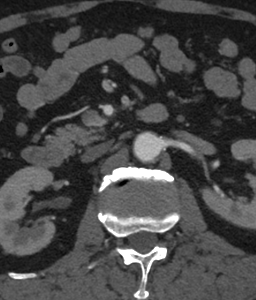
Transverse CT angiography image through the abdomen.
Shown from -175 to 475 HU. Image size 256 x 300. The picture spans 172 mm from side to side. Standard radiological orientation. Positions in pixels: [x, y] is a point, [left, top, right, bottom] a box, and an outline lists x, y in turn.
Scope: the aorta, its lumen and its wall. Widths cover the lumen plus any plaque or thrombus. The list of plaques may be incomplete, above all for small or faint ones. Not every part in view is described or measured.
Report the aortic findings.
Abdominal aorta [135, 134, 160, 159]: not aneurysmal, dissected or narrowed, 18 x 17 mm.